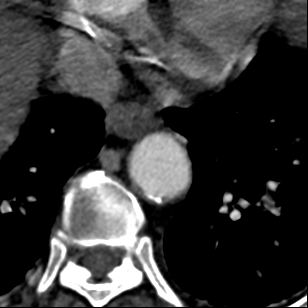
Transverse CT angiography image through the chest.
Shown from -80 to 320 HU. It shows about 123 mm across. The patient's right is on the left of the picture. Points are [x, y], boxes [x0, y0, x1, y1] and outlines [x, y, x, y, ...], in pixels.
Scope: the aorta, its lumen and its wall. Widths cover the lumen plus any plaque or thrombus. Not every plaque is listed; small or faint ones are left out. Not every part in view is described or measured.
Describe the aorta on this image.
Descending thoracic aorta outline [152, 134, 170, 134, 183, 149, 188, 162, 185, 189, 171, 201, 146, 200, 135, 189, 130, 176, 132, 152]: single lumen, without aneurysm or stenosis, measuring 28 by 24 mm. Patent lumen: about 210 HU. Wall calcification: [158, 200], on the posterior side.